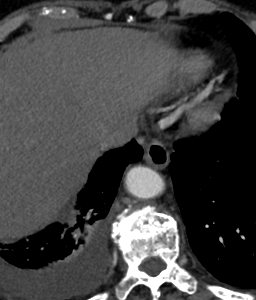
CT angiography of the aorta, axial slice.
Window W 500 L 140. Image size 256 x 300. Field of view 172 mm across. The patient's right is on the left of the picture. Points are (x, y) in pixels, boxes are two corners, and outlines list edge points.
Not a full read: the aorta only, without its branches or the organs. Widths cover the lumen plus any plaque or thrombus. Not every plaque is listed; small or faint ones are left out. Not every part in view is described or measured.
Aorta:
Aorta (125, 167)-(162, 198): no aneurysm, dissection or stenosis, short axis about 21 mm (oblique cut). Patent lumen: about 260 HU.
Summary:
No aneurysm, dissection or stenosis here.